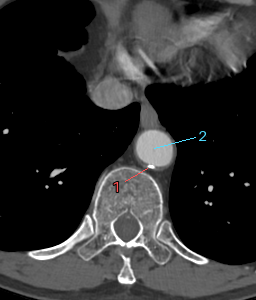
Axial CT angiogram image of the chest.
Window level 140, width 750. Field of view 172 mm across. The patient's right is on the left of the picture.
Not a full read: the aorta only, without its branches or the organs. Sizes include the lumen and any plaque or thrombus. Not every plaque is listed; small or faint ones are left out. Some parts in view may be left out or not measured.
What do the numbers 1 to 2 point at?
1. Calcified plaque in the descending thoracic aorta.
2. Patent lumen of the descending thoracic aorta.
No aneurysm, dissection or stenosis here. Atherosclerosis, with aortic wall calcification.